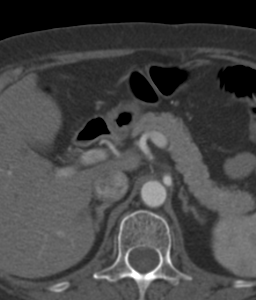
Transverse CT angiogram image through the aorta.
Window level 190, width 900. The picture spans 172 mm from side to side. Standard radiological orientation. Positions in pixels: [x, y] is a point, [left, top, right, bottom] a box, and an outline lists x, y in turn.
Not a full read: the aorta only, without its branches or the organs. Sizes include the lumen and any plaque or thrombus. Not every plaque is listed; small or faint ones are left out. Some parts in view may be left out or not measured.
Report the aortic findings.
Aorta: [141, 181, 165, 206]
- finding: no aneurysm, dissection or stenosis
- size: 18 x 16 mm
- lumen: near 320 HU